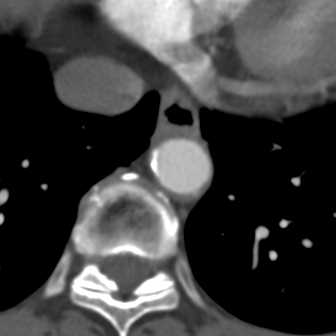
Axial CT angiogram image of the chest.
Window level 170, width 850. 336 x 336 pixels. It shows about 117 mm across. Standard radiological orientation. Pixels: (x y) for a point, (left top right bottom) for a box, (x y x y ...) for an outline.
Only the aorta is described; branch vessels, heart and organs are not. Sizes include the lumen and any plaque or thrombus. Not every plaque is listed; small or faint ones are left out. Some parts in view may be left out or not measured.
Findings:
Descending aorta (151 139 210 194): single lumen, without aneurysm or stenosis, 22 x 19 mm. Calcified plaque: (153 164), on the right side.
Summary:
No aneurysm, dissection or stenosis here. Atherosclerosis, with aortic wall calcification.